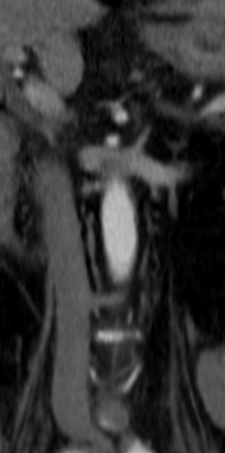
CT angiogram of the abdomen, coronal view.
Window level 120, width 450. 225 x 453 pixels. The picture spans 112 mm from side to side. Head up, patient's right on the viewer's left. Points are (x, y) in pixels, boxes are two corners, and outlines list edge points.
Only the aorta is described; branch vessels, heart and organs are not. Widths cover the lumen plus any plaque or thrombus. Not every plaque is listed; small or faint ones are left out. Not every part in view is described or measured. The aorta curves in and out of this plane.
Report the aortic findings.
Abdominal aorta (103, 185)-(135, 272): no aneurysm, dissection or stenosis, greatest width here about 14 mm.